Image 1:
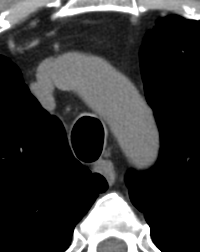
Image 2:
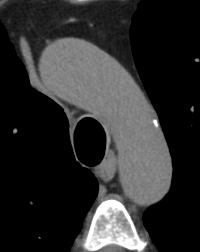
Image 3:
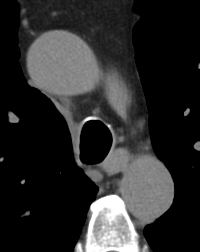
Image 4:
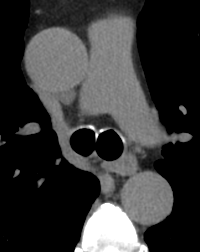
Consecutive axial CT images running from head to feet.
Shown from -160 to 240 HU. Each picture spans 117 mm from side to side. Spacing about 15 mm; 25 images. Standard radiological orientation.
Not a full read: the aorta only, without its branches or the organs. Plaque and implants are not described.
Images 1-4 pass through the ascending aorta, aortic arch and descending aorta.
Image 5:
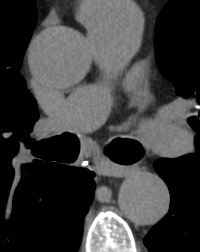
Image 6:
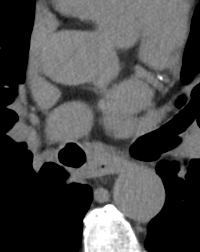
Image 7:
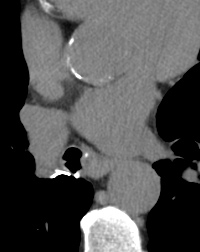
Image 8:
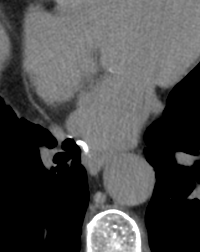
Images 5 to 8: ascending aorta and descending aorta.
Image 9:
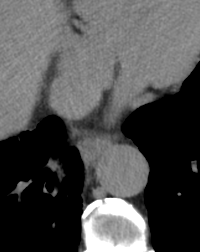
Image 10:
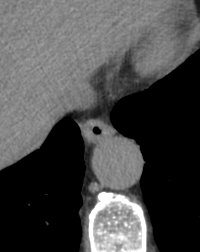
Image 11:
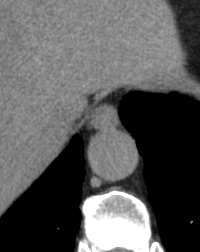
Images 9 to 11: descending aorta.
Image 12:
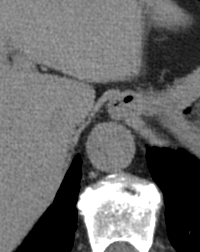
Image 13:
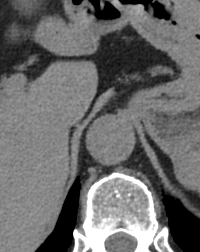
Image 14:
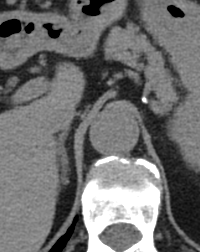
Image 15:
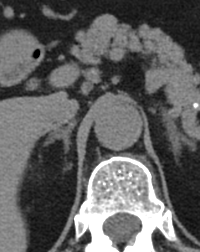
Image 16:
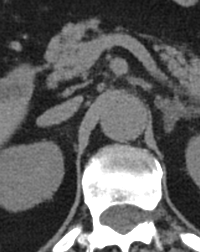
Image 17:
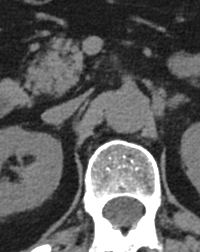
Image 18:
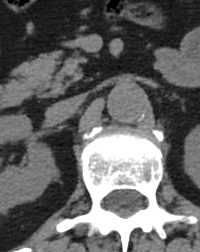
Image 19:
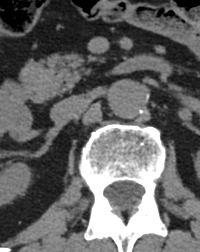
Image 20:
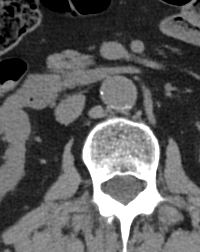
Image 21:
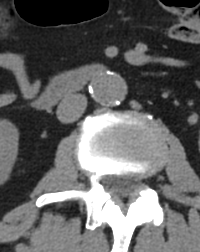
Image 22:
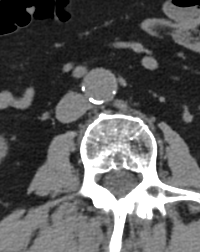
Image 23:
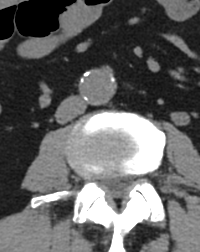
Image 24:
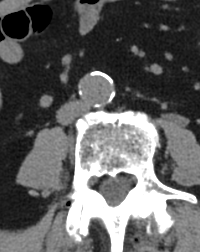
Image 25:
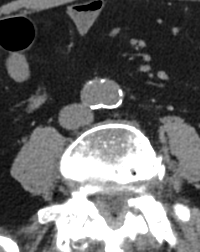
Images 21 to 25: abdominal aorta and aortic bifurcation.
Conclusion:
This is an unenhanced scan. Attenuation in the aorta is near 40 HU. No significant aortic disease.